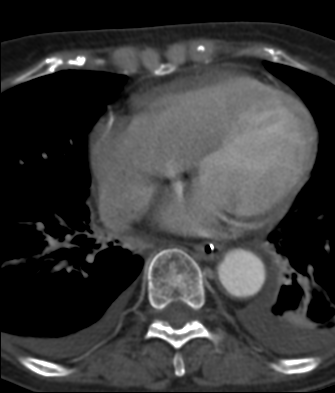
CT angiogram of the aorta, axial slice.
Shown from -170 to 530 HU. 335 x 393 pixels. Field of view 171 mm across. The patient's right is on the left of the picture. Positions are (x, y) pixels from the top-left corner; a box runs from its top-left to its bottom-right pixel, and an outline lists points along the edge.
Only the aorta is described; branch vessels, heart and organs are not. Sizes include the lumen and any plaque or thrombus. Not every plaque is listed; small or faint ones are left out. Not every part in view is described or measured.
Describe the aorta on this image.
Aorta (216, 246)-(266, 296): no aneurysm, dissection or stenosis, measuring 27 by 26 mm. Lumen: (242, 273), near 300 HU.